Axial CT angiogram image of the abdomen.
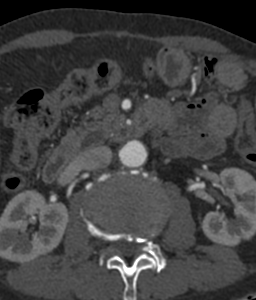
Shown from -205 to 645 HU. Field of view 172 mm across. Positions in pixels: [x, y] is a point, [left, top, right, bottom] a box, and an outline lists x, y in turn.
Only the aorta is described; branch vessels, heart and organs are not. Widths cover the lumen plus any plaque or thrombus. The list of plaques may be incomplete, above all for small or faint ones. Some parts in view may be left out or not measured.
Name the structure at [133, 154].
Contrast-filled lumen of the abdominal aorta.
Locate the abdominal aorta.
[120, 141, 145, 165].
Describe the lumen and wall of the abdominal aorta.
Contrast-filled lumen: near 370 HU.
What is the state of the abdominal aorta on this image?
Single lumen, without aneurysm or stenosis.
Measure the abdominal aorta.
Diameter about 17 mm.